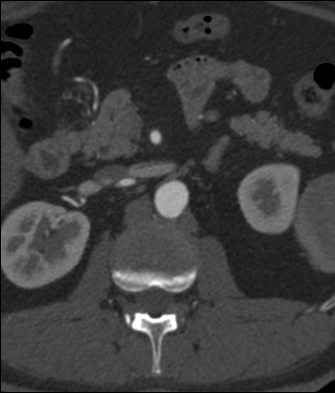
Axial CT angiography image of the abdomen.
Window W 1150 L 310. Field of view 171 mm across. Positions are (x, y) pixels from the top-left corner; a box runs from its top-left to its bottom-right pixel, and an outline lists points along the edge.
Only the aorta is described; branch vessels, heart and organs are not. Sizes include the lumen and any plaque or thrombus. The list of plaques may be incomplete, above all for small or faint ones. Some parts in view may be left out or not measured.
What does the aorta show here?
Abdominal aorta (156, 183)-(186, 215): single lumen, without aneurysm or stenosis, 18 x 15 mm.